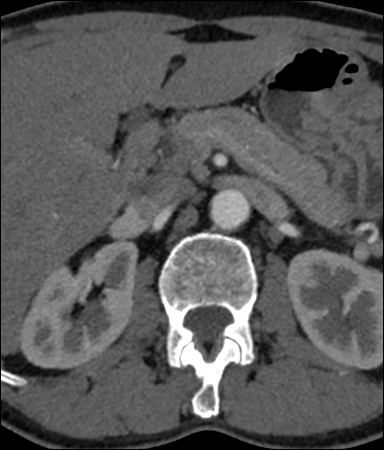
CT angiography of the abdomen, axial slice.
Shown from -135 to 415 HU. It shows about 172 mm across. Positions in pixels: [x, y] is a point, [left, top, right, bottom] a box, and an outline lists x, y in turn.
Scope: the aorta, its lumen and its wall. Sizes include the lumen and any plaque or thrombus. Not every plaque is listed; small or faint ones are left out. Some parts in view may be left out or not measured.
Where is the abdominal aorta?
[213, 192, 246, 227].
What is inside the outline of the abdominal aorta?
Patent lumen: near 240 HU.
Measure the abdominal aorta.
About 16 mm across.
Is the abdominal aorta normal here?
Single lumen, without aneurysm or stenosis.